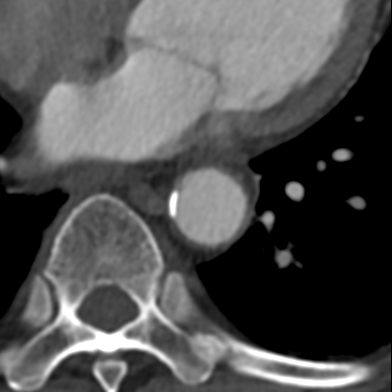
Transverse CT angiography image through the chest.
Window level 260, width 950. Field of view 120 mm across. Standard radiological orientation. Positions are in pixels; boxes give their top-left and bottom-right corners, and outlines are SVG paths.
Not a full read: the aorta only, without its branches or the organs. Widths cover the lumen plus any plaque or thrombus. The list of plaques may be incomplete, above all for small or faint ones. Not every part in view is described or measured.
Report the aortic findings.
Descending aorta x1=170 y1=169 x2=246 y2=245: not aneurysmal, dissected or narrowed, 23 x 23 mm. Patent lumen: near 370 HU. Wall calcification: (x=173, y=201), on the right side.